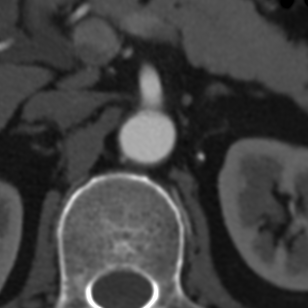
Transverse CT angiogram image through the aorta.
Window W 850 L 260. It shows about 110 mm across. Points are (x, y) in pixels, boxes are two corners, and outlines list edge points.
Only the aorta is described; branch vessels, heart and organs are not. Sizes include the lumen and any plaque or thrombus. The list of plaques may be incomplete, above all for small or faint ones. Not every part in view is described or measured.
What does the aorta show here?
Aorta outline (144, 108) (165, 116) (175, 128) (173, 146) (155, 162) (127, 158) (119, 143) (121, 128): not aneurysmal, dissected or narrowed, 21 x 18 mm.